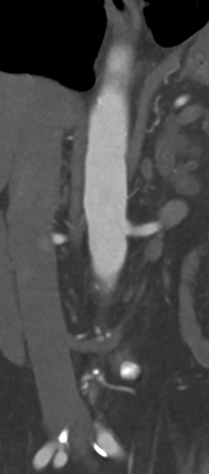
CT angiogram of the abdomen, coronal view.
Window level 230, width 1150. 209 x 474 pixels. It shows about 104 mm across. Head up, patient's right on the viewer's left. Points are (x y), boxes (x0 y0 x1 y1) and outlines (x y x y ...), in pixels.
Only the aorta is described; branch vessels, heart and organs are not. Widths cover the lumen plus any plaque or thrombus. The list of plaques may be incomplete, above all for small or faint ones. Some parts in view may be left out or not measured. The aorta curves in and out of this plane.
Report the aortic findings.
Aorta from the diaphragm to the abdominal part (84 54 128 279): no aneurysm, dissection or stenosis, cut off-center by this plane.